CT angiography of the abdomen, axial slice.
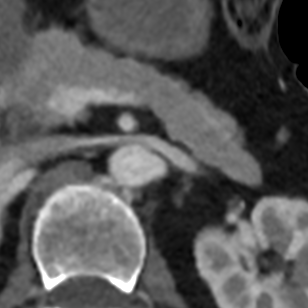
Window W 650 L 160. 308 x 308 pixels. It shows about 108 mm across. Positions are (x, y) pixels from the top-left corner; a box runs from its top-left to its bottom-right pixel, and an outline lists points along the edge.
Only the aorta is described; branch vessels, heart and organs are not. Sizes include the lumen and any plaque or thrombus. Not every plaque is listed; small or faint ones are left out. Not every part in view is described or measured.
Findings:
Abdominal aorta (111, 140)-(156, 185): no aneurysm, dissection or stenosis, about 16 mm across.
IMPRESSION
No aneurysm, dissection or stenosis here.